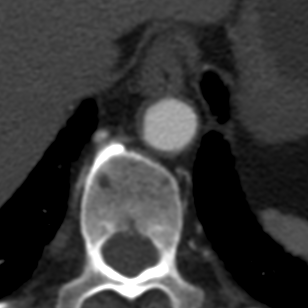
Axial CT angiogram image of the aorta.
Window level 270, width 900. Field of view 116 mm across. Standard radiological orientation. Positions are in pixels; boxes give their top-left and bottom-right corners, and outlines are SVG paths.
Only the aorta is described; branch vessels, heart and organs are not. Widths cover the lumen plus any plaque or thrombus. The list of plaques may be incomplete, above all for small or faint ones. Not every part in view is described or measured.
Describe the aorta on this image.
[{"segment": "aorta", "location": "x1=136 y1=99 x2=199 y2=155", "finding": "not aneurysmal, dissected or narrowed", "size": "25 x 21 mm", "patent lumen": "outline M163 99H176L186 104L196 116L194 135L177 150H161L144 138L146 111Z, near 400 HU", "non-calcified plaque or thrombus": "outline M152 99L157 102L145 111L143 136L139 138L136 134V115L139 108Z, along the right wall, near 50 HU"}]